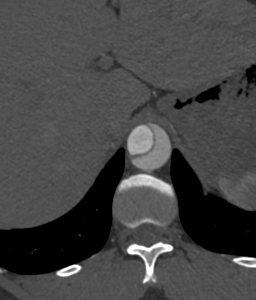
CT angiography of the aorta, axial slice.
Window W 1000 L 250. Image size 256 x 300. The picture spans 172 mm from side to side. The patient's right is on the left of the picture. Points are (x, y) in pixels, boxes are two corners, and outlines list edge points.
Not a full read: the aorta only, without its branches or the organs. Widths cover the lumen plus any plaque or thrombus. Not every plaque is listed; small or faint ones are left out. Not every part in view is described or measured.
FINDINGS
Aorta (128, 125)-(169, 168): dissection, diameter about 29 mm. True lumen: outline (140, 125) (145, 125) (150, 129) (153, 143) (147, 151) (131, 154) (128, 149) (128, 138) (131, 132), along the right anterior wall, about 380 HU. False lumen: (159, 154), on the left posterior side, about 280 HU.
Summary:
Dissection of the aorta.